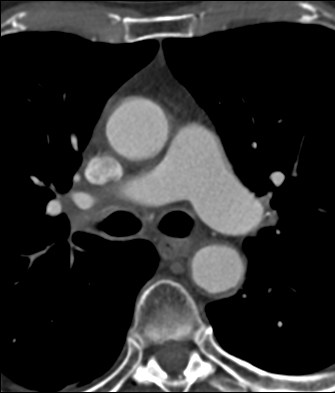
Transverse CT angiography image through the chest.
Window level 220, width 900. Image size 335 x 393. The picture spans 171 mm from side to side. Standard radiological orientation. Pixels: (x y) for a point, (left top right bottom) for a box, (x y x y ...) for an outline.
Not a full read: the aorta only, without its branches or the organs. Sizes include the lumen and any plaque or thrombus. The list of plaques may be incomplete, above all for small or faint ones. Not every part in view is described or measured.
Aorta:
Ascending aorta outline (135 98 150 101 161 110 167 121 167 137 153 154 140 158 129 158 120 154 110 143 106 134 106 125 114 111 123 102): no aneurysm, dissection or stenosis, 32 x 30 mm.
Descending thoracic aorta outline (207 246 225 246 233 250 239 258 241 279 235 290 227 295 208 296 203 294 195 287 191 279 191 264 195 254): single lumen, without aneurysm or stenosis, diameter about 27 mm. Non-calcified wall material: outline (196 284 212 293 224 291 235 285 237 287 224 296 208 296 200 292 195 287), on the posterior side, about 70 HU.
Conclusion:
No aneurysm, dissection or stenosis here. Atherosclerosis, with non-calcified plaque or thrombus.